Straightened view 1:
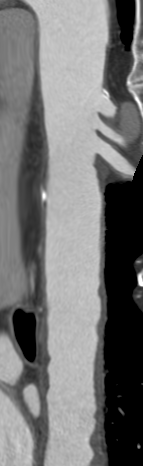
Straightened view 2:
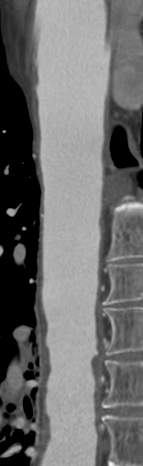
CT angiography: the aorta straightened along its center line, two perpendicular views.
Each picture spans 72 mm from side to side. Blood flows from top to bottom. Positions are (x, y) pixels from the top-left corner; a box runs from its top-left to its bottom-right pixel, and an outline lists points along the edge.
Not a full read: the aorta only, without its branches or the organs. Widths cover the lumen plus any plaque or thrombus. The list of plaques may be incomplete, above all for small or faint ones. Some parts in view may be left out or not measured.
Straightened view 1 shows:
Aorta from the ascending part to the descending thoracic part outline (25, 0) (105, 0) (101, 86) (117, 99) (99, 116) (101, 153) (92, 164) (101, 194) (94, 441) (100, 465) (43, 465) (49, 310) (42, 186) (43, 178) (49, 185) (50, 156) (40, 19): no aneurysm, dissection or stenosis, up to about 33 mm wide on this picture. Non-calcified plaque or thrombus: (46, 383); (94, 461); (96, 377). Calcified plaque: (44, 195).
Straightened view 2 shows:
Aorta from the ascending part to the descending thoracic part outline (38, 0) (103, 2) (103, 41) (109, 60) (102, 116) (98, 284) (93, 314) (100, 359) (96, 411) (98, 465) (41, 465) (47, 420) (44, 417) (43, 385) (46, 367) (42, 352) (46, 314) (42, 300) (44, 220) (41, 212) (45, 207) (45, 189) (37, 97) (40, 82): borderline in width in the ascending part, below aneurysm size; no dissection or stenosis, up to about 35 mm wide on this picture. Non-calcified plaque or thrombus: (46, 353); (95, 364).
Conclusion:
Borderline calibre of the ascending aorta. Calcified and non-calcified wall material.